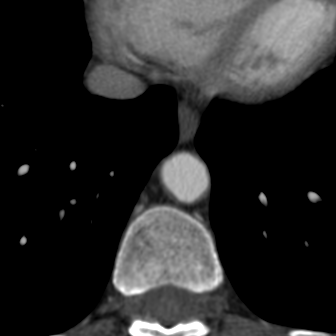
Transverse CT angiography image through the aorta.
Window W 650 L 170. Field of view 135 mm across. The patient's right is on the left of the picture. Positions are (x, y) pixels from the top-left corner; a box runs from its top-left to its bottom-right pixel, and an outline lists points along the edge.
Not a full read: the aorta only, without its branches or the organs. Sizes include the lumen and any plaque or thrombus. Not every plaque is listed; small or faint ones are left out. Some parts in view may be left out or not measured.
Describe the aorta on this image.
Aorta outline (182, 153) (198, 160) (207, 176) (205, 189) (193, 199) (179, 199) (164, 182) (162, 175) (164, 165): single lumen, without aneurysm or stenosis, diameter about 18 mm. Patent lumen: about 290 HU.